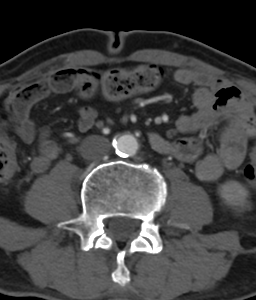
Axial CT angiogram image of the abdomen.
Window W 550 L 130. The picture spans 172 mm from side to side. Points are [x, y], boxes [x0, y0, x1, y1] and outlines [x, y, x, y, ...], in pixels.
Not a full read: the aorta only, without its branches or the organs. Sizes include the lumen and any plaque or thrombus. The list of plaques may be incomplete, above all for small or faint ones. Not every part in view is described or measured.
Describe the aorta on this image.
Abdominal aorta outline [120, 134, 131, 134, 137, 139, 138, 149, 133, 155, 120, 157, 114, 151, 113, 140]: not aneurysmal, dissected or narrowed, about 17 mm across. Lumen: outline [128, 134, 132, 135, 137, 143, 135, 153, 132, 155, 128, 155, 119, 150, 116, 144, 118, 138]. Calcified plaque: [121, 154], along the right posterior wall.